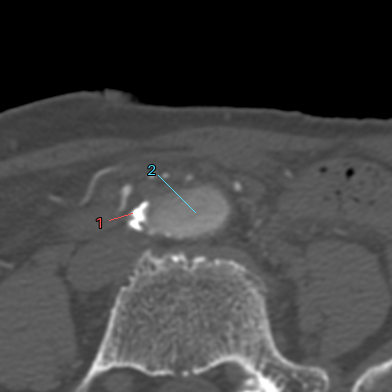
Transverse CT angiogram image through the abdomen.
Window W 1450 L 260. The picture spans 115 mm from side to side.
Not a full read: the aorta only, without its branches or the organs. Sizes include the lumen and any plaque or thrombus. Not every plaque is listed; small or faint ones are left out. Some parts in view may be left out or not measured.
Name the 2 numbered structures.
1. Wall calcification in the abdominal aorta.
2. Lumen of the abdominal aorta.
No aneurysm, dissection or stenosis here. Aortic wall calcification.